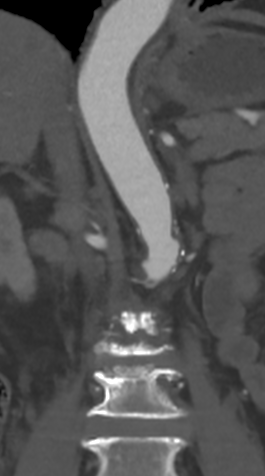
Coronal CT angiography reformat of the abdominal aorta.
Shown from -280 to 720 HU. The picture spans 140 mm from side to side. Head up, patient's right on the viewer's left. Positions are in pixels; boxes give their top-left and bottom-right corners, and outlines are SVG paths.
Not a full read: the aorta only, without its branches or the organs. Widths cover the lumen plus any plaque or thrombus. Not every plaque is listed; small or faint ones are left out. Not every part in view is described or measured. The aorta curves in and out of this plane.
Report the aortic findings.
[{"segment": "aorta from the descending thoracic part to the abdominal part", "location": "outline M119 0H170L159 26L129 64L124 85L139 135L161 181L169 185L170 221L176 222L185 252L175 258L174 273L161 278H150L143 266L149 248L96 150L78 95L100 23Z", "finding": "single lumen, without aneurysm or stenosis", "size": "greatest width here about 25 mm", "non-calcified plaque or thrombus": "(x=174, y=229), near 80 HU", "calcified plaque": "(x=182, y=253)"}]